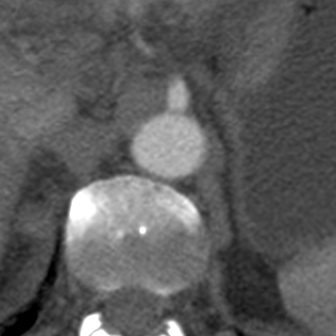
CT angiogram of the aorta, axial slice.
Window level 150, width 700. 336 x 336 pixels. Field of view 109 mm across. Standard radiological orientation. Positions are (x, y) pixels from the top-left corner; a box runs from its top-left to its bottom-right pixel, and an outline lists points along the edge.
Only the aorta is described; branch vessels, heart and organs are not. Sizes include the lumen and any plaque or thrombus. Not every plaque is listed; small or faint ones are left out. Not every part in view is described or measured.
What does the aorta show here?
Aorta (133, 115)-(201, 176): not aneurysmal, dissected or narrowed, about 21 mm across. Lumen: near 270 HU.